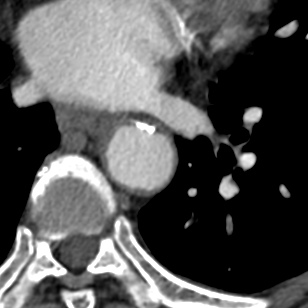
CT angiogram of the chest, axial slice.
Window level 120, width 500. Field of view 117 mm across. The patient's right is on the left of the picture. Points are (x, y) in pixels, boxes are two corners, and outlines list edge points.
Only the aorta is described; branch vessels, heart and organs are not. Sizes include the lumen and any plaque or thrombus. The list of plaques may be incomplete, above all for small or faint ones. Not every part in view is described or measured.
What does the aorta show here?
Descending aorta: (107, 123)-(171, 188)
- finding: single lumen, without aneurysm or stenosis
- size: about 25 mm across
- lumen: near 240 HU
- wall calcification: (150, 129), along the anterior wall